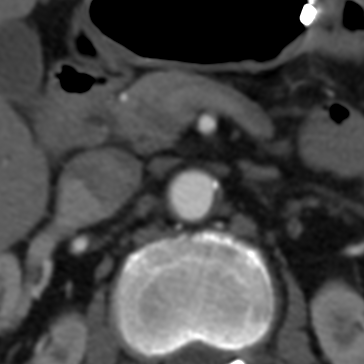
Transverse CT angiography image through the abdomen.
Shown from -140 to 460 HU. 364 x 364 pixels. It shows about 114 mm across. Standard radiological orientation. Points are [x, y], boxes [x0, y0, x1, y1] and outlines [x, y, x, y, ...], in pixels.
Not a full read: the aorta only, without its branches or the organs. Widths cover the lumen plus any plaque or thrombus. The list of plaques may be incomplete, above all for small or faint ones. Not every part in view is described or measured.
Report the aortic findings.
[{"segment": "abdominal aorta", "location": "outline [185, 167, 209, 169, 220, 184, 220, 199, 212, 214, 201, 223, 181, 223, 166, 202, 168, 182, 176, 171]", "finding": "not aneurysmal, dissected or narrowed", "size": "about 18 mm across", "lumen": "about 280 HU"}]